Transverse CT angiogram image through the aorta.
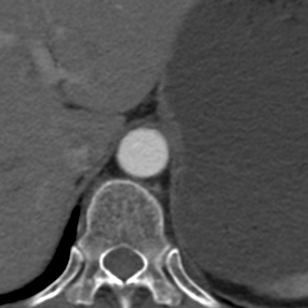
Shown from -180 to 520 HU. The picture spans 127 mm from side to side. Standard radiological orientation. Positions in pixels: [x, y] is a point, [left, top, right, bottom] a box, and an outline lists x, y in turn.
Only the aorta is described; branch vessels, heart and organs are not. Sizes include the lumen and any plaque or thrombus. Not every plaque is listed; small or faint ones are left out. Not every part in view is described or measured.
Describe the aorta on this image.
Aorta: [119, 128, 167, 176]
- finding: single lumen, without aneurysm or stenosis
- size: 21 x 20 mm
- patent lumen: about 310 HU